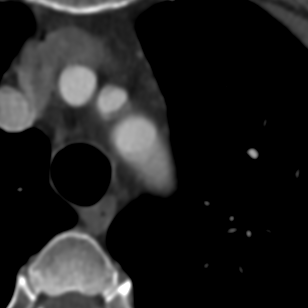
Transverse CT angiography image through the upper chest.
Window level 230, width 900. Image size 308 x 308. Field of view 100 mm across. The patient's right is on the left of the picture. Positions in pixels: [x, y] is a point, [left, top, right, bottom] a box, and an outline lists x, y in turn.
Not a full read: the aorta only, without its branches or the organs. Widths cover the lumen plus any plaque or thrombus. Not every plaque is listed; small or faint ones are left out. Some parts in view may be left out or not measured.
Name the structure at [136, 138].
Patent lumen of the aortic arch.
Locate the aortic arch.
[115, 117, 162, 172].
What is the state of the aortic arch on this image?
Single lumen, without aneurysm or stenosis.
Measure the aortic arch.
Cut off-center by this plane.
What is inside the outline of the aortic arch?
Patent lumen: about 370 HU.